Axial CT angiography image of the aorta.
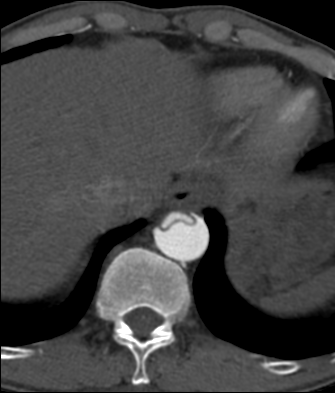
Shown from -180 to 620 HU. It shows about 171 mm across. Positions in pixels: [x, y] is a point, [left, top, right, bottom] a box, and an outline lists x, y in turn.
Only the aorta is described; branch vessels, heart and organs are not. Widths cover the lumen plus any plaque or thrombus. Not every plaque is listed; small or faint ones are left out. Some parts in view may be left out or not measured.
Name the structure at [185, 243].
False lumen of the aorta.
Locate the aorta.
[155, 212, 207, 260].
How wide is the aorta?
About 26 mm across.
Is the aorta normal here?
Dissection, with two lumens.
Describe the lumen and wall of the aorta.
True lumen: outline [173, 212, 190, 217, 192, 224, 178, 218, 163, 227, 162, 223], along the anterior wall. False lumen: [185, 243], about 480 HU.